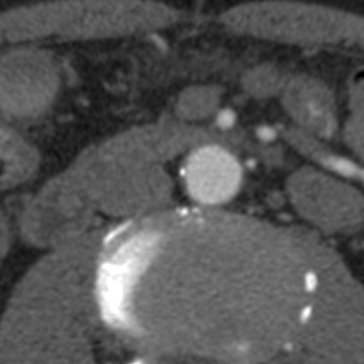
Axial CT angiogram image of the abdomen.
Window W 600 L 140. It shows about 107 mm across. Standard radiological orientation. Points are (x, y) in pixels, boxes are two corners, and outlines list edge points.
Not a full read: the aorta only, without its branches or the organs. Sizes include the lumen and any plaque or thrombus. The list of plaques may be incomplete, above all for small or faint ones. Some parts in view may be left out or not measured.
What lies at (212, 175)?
Patent lumen of the abdominal aorta.
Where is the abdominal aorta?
(178, 145)-(241, 203).
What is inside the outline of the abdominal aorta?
Patent lumen: near 250 HU. Wall calcification: (182, 172), along the right wall.
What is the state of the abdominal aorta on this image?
No aneurysm, dissection or stenosis.
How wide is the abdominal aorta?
Diameter about 18 mm.